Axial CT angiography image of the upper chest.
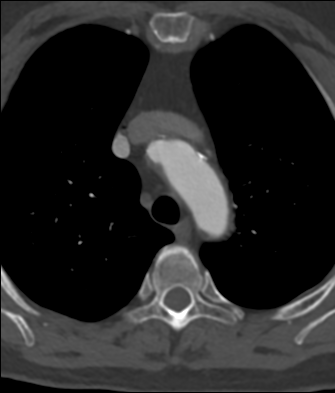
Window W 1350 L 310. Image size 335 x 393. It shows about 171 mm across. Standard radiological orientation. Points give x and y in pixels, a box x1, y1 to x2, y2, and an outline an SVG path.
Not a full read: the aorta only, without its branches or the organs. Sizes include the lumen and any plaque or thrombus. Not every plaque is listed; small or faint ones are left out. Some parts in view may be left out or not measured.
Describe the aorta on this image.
Aortic arch outline M161 135L188 143L206 157V163L218 177L227 201V224L220 235L212 236L202 230L197 225L189 206L169 182L162 166L148 163L149 143Z: not aneurysmal, dissected or narrowed, seen along its length, about 21 mm in width.